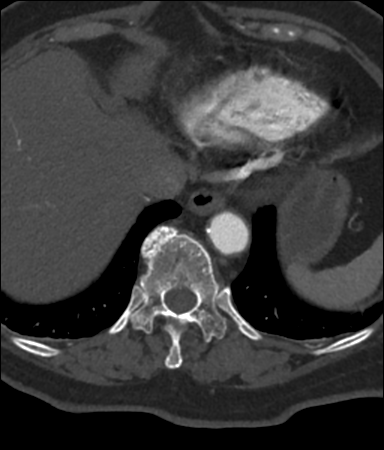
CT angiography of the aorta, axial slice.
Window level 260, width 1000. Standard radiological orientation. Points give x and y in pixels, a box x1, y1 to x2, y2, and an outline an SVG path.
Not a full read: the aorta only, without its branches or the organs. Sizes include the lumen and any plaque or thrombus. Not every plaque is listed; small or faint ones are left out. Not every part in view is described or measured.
Aorta:
Aorta outline M222 213H233L242 219L245 224L246 241L243 247L237 251L220 252L214 249L207 239L204 227Z: single lumen, without aneurysm or stenosis. Patent lumen: near 510 HU. Calcified plaque: (x=209, y=230), on the right side.
IMPRESSION
No aneurysm, dissection or stenosis here. Atherosclerosis, with calcified plaque.